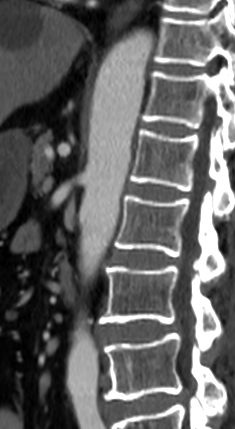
Sagittal CT angiogram reformat of the abdominal aorta.
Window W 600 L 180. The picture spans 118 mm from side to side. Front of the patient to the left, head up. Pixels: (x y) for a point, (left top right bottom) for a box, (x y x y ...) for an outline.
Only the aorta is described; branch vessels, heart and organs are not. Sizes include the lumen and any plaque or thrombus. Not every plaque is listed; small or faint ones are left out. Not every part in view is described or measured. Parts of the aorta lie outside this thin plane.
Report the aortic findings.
[{"segment": "aorta from the diaphragm to the abdominal part", "location": "outline (136 34 149 36 151 47 143 66 139 107 129 137 127 170 113 230 94 268 86 270 81 206 86 195 83 177 90 160 94 92 101 66 109 54)", "finding": "no aneurysm, dissection or stenosis", "size": "up to about 23 mm wide on this picture"},
{"segment": "abdominal aorta", "location": "(67 331 97 385)", "finding": "not aneurysmal, dissected or narrowed", "size": "up to about 14 mm wide on this picture"}]